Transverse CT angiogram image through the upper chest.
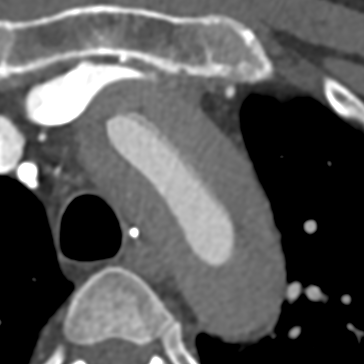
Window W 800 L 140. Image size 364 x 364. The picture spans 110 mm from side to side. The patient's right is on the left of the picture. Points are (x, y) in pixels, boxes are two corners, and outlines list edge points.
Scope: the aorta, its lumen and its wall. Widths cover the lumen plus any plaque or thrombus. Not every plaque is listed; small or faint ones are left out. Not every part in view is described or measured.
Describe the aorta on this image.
Aortic arch outline (144, 80) (162, 82) (220, 129) (238, 149) (262, 193) (280, 245) (282, 288) (271, 321) (244, 337) (210, 332) (201, 325) (161, 249) (110, 201) (74, 145) (77, 120) (110, 82): dissection, with two lumens, cut lengthwise, about 38 mm wide. True lumen: outline (131, 113) (139, 117) (139, 124) (148, 122) (178, 152) (182, 162) (191, 167) (227, 214) (231, 223) (231, 254) (222, 263) (208, 263) (192, 249) (166, 199) (114, 147) (108, 136) (108, 121). False lumen: (238, 295), near 80 HU.